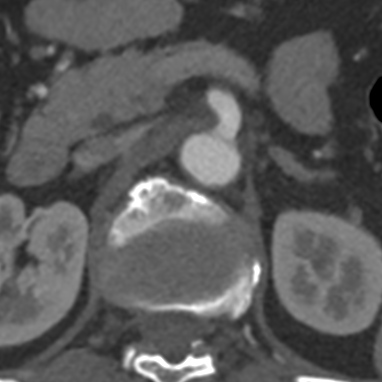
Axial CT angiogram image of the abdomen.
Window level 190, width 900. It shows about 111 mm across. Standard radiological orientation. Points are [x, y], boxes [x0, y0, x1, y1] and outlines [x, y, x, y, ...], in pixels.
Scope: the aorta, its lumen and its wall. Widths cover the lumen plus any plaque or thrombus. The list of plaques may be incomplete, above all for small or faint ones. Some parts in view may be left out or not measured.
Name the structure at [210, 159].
Patent lumen of the abdominal aorta.
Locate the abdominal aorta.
[183, 134, 237, 184].
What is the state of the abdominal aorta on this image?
No aneurysm, dissection or stenosis.
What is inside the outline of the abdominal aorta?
Patent lumen: near 350 HU.
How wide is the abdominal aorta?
Measuring 17 by 14 mm.